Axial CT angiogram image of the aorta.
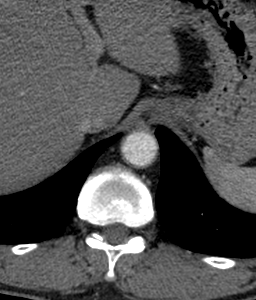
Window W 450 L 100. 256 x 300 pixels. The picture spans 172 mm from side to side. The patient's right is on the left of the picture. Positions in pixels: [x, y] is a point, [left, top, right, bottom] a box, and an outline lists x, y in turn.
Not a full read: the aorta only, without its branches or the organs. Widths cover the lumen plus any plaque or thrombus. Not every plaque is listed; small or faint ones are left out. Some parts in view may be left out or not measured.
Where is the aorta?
[121, 128, 163, 170].
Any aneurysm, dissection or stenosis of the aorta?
No aneurysm, dissection or stenosis.
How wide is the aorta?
Measuring 29 by 29 mm.
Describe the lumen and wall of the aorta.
Lumen: outline [142, 130, 153, 136, 157, 148, 150, 163, 138, 166, 124, 157, 121, 147, 127, 136, 134, 131, 139, 132], near 200 HU.